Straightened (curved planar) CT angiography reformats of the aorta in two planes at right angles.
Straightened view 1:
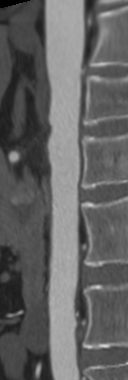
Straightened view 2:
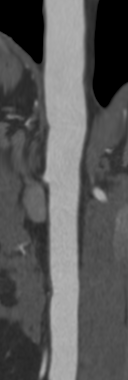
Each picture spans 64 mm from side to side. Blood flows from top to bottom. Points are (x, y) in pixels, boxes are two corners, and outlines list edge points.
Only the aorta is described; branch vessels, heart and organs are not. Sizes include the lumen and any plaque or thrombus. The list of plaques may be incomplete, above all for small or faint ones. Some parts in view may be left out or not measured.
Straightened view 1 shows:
Aorta from the diaphragm to the abdominal part outline (45, 0) (83, 0) (85, 25) (77, 135) (80, 170) (76, 189) (78, 379) (55, 379) (51, 364) (48, 301) (52, 193) (47, 149) (51, 134) (48, 119) (51, 86) (45, 59): single lumen, without aneurysm or stenosis, up to about 20 mm wide on this picture.
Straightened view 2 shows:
Aorta from the diaphragm to the abdominal part outline (45, 0) (83, 0) (85, 25) (82, 84) (86, 123) (78, 164) (77, 364) (74, 379) (49, 379) (52, 300) (47, 292) (52, 289) (52, 284) (50, 189) (45, 176) (49, 130) (43, 76) (47, 26): single lumen, without aneurysm or stenosis, greatest width here about 20 mm.
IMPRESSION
No aneurysm, dissection or stenosis here.